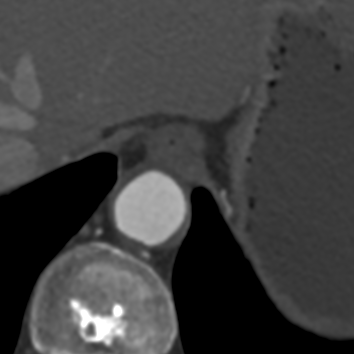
Transverse CT angiography image through the aorta.
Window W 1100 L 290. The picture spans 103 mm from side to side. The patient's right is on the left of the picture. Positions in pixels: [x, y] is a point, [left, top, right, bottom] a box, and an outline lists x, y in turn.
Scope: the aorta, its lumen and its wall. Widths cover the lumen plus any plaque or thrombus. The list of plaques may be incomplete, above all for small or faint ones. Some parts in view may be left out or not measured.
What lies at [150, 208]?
Lumen of the aorta.
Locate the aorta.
Outline [145, 174, 166, 176, 183, 197, 183, 219, 157, 242, 125, 233, 115, 216, 117, 198, 129, 183].
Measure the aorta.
About 20 mm across.
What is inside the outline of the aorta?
Lumen: near 460 HU.
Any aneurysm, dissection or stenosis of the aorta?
Single lumen, without aneurysm or stenosis.